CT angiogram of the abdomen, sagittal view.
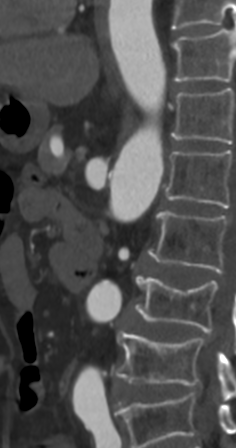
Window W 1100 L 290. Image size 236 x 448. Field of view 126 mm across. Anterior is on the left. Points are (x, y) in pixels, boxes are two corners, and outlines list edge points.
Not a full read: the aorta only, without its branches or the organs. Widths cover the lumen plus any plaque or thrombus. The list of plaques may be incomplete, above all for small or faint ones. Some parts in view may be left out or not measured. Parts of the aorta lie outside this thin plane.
Aorta:
Aorta from the descending thoracic part to the diaphragm outline (93, 0) (154, 0) (151, 2) (154, 33) (162, 51) (161, 55) (167, 61) (164, 63) (163, 100) (156, 113) (145, 111) (129, 91) (118, 84) (117, 77) (106, 61) (108, 59) (103, 56) (103, 50) (100, 48) (101, 43) (95, 33) (97, 31) (94, 29): wider than usual near the diaphragm, up to about 30 mm wide on this picture. Non-calcified plaque or thrombus: (101, 14), about 60 HU.
Abdominal aorta outline (147, 125) (155, 125) (159, 133) (163, 166) (161, 180) (147, 209) (132, 220) (122, 221) (107, 210) (111, 199) (107, 169) (116, 163) (119, 156) (114, 154) (122, 141) (128, 135) (134, 134): mild dilatation, greatest width here about 26 mm.
Abdominal aorta outline (100, 281) (111, 281) (117, 286) (121, 294) (119, 310) (108, 321) (96, 321) (87, 311) (89, 292): not aneurysmal, dissected or narrowed, up to about 18 mm wide on this picture.
Abdominal aorta outline (86, 368) (94, 368) (100, 373) (109, 416) (78, 416) (74, 410) (72, 401) (74, 385) (81, 372): not aneurysmal, dissected or narrowed, greatest width here about 17 mm.
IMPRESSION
Mild dilatation of the aorta. Atherosclerosis, with non-calcified plaque or thrombus.